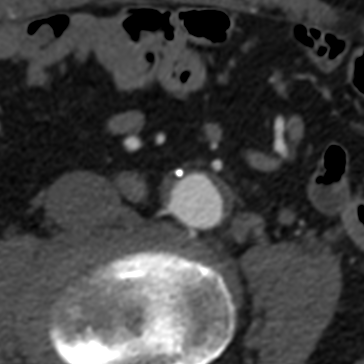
Axial CT angiography image of the abdomen.
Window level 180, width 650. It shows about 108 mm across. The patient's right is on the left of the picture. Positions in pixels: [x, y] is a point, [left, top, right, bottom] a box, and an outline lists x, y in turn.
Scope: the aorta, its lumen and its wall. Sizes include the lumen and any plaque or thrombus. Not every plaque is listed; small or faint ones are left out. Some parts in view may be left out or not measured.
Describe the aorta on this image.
[{"segment": "abdominal aorta", "location": "outline [173, 171, 203, 173, 221, 182, 228, 191, 226, 213, 212, 226, 187, 226, 164, 199, 164, 178]", "finding": "no aneurysm, dissection or stenosis", "size": "about 16 mm wide, cut at a slant", "patent lumen": "outline [190, 173, 203, 173, 222, 199, 222, 216, 212, 226, 187, 226, 167, 206, 175, 183]", "non-calcified wall material": "[170, 180], on the right anterior side; [223, 192], on the left side", "calcified plaque": "[179, 172], on the right anterior side"}]